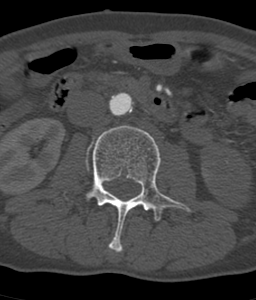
CT angiogram of the abdomen, axial slice.
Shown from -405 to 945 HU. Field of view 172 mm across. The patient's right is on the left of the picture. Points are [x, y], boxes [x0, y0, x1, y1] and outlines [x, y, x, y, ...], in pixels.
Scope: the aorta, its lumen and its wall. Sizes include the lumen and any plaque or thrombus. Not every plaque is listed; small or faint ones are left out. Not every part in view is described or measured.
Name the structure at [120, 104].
Patent lumen of the abdominal aorta.
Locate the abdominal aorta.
[110, 94, 133, 114].
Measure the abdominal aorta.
Measuring 17 by 14 mm.
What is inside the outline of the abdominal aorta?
Patent lumen: about 560 HU.
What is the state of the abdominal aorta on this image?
Single lumen, without aneurysm or stenosis.